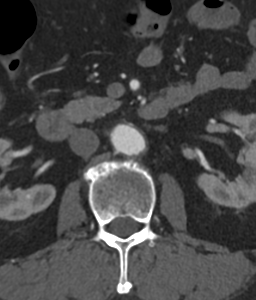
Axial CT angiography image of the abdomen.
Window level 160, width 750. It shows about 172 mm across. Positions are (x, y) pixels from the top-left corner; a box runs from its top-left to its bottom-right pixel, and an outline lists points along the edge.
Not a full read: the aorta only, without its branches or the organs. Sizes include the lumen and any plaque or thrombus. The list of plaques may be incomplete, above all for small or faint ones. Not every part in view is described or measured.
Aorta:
Abdominal aorta (110, 123)-(147, 157): no aneurysm, dissection or stenosis, short axis about 22 mm (oblique cut). Patent lumen: (127, 140), about 330 HU.
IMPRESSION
No aneurysm, dissection or stenosis here.